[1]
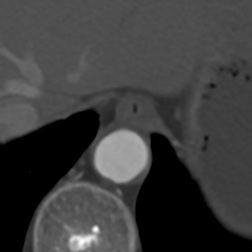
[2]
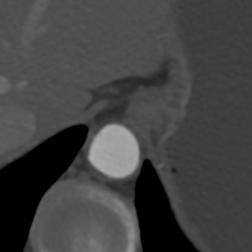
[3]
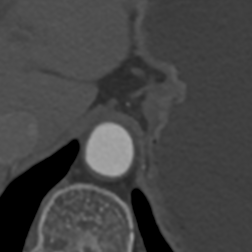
Consecutive axial CT angiogram images running from head to feet.
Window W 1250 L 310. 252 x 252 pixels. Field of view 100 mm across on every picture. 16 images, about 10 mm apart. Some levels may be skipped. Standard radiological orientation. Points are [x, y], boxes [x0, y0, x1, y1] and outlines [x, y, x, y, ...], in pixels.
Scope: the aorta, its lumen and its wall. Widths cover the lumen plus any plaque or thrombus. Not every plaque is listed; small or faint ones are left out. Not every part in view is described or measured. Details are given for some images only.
Image 1. Descending aorta [96, 131, 145, 181]: single lumen, without aneurysm or stenosis, about 20 mm across.
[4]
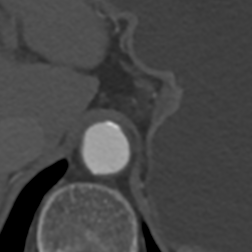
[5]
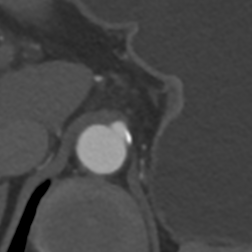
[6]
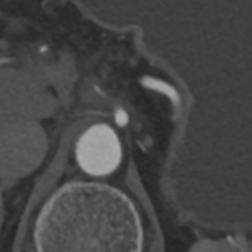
Image 5. Aorta [79, 126, 130, 172]: not aneurysmal, dissected or narrowed, 21 x 19 mm. Calcified plaque: [128, 137], along the left anterior wall.
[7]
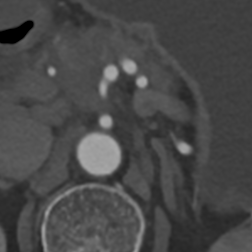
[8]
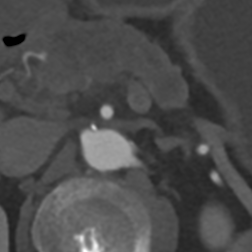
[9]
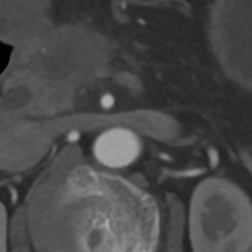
Image 7. Aorta [79, 134, 118, 172]: single lumen, without aneurysm or stenosis, measuring 17 by 16 mm.
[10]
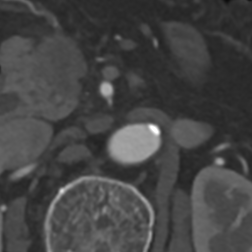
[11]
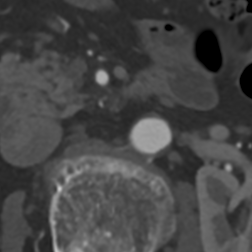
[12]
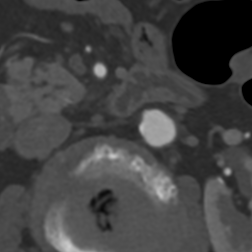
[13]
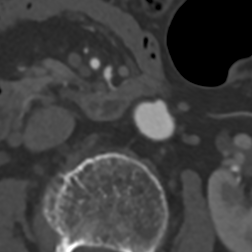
Image 10. Abdominal aorta [111, 123, 159, 160]: not aneurysmal, dissected or narrowed, about 14 mm wide, cut at a slant. Calcified plaque: [154, 129], along the left anterior wall.
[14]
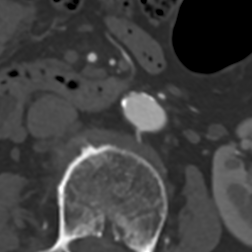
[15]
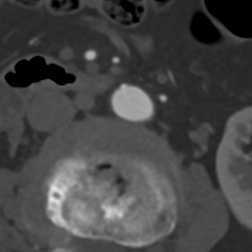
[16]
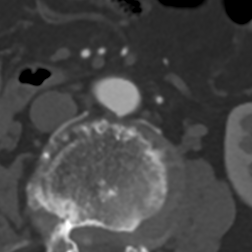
Image 15. Abdominal aorta [112, 85, 150, 118]: single lumen, without aneurysm or stenosis, short axis about 13 mm (oblique cut).
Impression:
No aneurysm, dissection or stenosis on these images. Atherosclerosis, with calcified plaque.